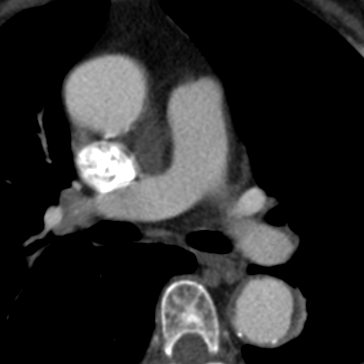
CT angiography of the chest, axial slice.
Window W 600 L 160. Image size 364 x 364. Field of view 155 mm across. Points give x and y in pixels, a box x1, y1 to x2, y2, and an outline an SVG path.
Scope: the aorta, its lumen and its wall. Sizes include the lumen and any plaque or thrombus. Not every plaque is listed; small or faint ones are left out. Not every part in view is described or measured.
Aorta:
Proximal ascending aorta outline M105 56H123L129 59L142 72L143 80L140 112L126 131L112 137H105L91 126H81L69 112L66 103V85L72 74L83 64Z: no aneurysm, dissection or stenosis, measuring 34 by 33 mm. Patent lumen: about 260 HU.
Descending thoracic aorta outline M252 279L282 280L296 293L300 301V323L276 344H257L242 339L234 329L230 314L231 296L244 282Z: single lumen, without aneurysm or stenosis, about 30 mm across. Patent lumen: (x=264, y=309). Non-calcified wall material: (x=236, y=294), on the right side; outline M293 290L300 301L301 319L288 336L286 330L291 322Z, on the left side.
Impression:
No aneurysm, dissection or stenosis here. Atherosclerosis, with non-calcified plaque or thrombus.